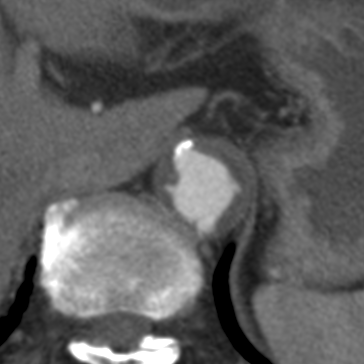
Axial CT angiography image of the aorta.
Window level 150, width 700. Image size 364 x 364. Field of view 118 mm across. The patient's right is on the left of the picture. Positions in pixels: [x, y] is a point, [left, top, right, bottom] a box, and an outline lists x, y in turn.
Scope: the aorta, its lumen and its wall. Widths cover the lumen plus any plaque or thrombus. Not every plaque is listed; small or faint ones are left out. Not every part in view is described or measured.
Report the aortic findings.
Aorta [159, 139, 249, 233]: wider than usual, measuring 32 by 29 mm. Lumen: [204, 190], about 300 HU. Non-calcified plaque or thrombus: [168, 175], on the right side; [234, 165], along the left wall. Calcified plaque: [187, 144], along the right anterior wall.